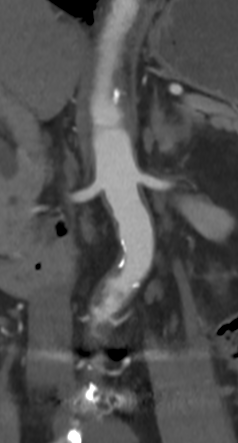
CT angiography of the abdomen, coronal view.
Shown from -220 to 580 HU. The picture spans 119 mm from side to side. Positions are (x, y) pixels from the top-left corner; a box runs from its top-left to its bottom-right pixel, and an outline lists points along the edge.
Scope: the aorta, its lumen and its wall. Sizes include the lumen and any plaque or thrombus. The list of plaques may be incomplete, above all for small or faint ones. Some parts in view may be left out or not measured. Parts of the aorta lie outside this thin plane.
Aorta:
Aorta from the descending thoracic part to the diaphragm (87, 0)-(144, 176): single lumen, without aneurysm or stenosis, cut off-center by this plane. Patent lumen: (113, 151). Non-calcified wall material: outline (92, 62) (99, 63) (99, 74) (94, 96) (91, 97); outline (106, 0) (114, 1) (105, 31) (100, 36) (99, 25) (103, 19); outline (129, 27) (132, 28) (132, 33) (126, 35) (128, 43) (122, 48) (120, 59) (124, 63) (124, 93) (122, 95) (124, 105) (120, 107) (119, 90) (111, 89) (111, 73) (119, 40). Wall calcification: (116, 94).
Abdominal aorta outline (95, 177) (147, 177) (144, 189) (154, 227) (152, 266) (141, 288) (129, 295) (110, 325) (110, 341) (105, 346) (83, 341) (88, 306) (119, 246) (110, 207) (91, 188): luminal narrowing, up to about 20 mm wide on this picture. Patent lumen: outline (96, 177) (146, 177) (136, 189) (152, 228) (148, 268) (122, 297) (118, 309) (102, 321) (96, 320) (93, 309) (103, 306) (109, 295) (107, 283) (121, 273) (127, 247) (105, 191) (93, 188), about 310 HU. Non-calcified wall material: outline (119, 248) (123, 256) (116, 269) (120, 273) (107, 281) (108, 295) (103, 298) (102, 306) (92, 309) (94, 321) (108, 320) (123, 301) (124, 308) (110, 325) (109, 343) (91, 346) (83, 341) (86, 312) (95, 299) (98, 283) (110, 271) (111, 260); outline (139, 183) (145, 190) (152, 218) (139, 198) (137, 189). Wall calcification: (121, 264); (123, 242).
Abdominal aorta (71, 357)-(107, 414): thickened wall, lumen only mildly narrowed, cut off-center by this plane. Wall calcification: (89, 367); (89, 395).
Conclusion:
Stenosis of the abdominal aorta. Wall thickening (plaque or thrombus) of the abdominal aorta. Calcified and non-calcified wall material.